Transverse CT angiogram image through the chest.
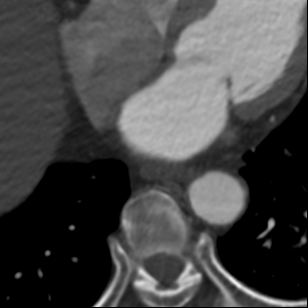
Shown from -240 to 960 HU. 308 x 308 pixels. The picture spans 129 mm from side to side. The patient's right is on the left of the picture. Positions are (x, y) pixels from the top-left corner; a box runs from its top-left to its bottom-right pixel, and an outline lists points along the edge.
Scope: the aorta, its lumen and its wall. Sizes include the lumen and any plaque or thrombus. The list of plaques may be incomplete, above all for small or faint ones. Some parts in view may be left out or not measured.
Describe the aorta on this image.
Descending thoracic aorta: (188, 171)-(243, 224)
- finding: not aneurysmal, dissected or narrowed
- size: measuring 24 by 22 mm